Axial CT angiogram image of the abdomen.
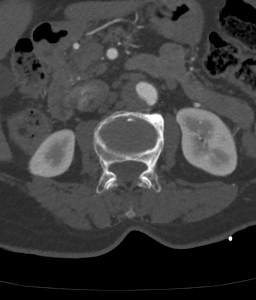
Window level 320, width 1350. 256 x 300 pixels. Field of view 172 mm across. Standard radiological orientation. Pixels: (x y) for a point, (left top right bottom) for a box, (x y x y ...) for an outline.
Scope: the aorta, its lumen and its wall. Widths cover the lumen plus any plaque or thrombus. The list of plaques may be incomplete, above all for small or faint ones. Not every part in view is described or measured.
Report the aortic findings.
Abdominal aorta: (121 82 157 108)
- finding: dissection, with two lumens
- size: measuring 25 by 18 mm
- true lumen: outline (138 82 147 82 155 88 157 98 152 105 147 104 145 100 138 96 135 87), along the left wall, near 540 HU
- false lumen: outline (129 82 136 83 134 87 137 96 146 103 146 107 130 107 122 101 121 90), on the right side, about 80 HU